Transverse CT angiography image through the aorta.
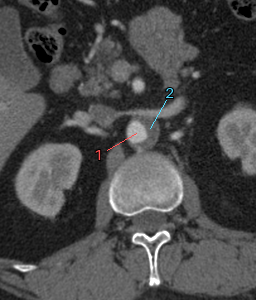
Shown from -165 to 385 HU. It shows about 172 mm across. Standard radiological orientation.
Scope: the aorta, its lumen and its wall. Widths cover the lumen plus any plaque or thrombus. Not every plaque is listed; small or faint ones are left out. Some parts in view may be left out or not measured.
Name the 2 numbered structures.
1. Contrast-filled lumen of the aorta.
2. Non-calcified plaque or thrombus in the aorta.
Stenosis of the aorta.